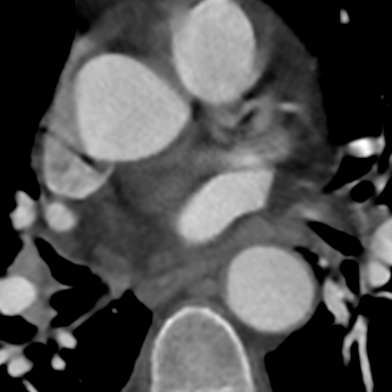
Axial CT angiography image of the chest.
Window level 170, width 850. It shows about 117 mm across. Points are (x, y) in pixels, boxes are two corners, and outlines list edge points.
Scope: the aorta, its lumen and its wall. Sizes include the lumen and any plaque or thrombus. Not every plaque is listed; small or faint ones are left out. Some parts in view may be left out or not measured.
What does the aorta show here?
Ascending aorta outline (101, 54) (120, 54) (143, 63) (162, 76) (188, 104) (188, 122) (156, 154) (136, 160) (97, 160) (79, 145) (72, 122) (72, 88) (79, 70): single lumen, without aneurysm or stenosis, short axis about 32 mm (oblique cut).
Descending thoracic aorta outline (254, 245) (284, 249) (304, 265) (311, 278) (311, 308) (288, 329) (261, 331) (243, 322) (227, 304) (225, 283) (229, 263) (243, 249): not aneurysmal, dissected or narrowed, measuring 27 by 25 mm. Patent lumen: about 340 HU.